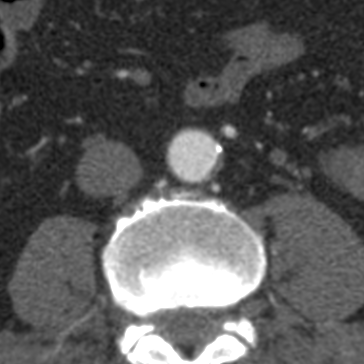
CT angiogram of the abdomen, axial slice.
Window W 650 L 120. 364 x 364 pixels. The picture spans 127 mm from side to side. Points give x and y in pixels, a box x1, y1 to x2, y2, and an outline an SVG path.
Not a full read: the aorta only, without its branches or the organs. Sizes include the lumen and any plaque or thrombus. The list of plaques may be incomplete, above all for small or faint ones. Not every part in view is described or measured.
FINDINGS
Abdominal aorta x1=169 y1=131 x2=221 y2=182: no aneurysm, dissection or stenosis, 19 x 18 mm. Calcified plaque: (x=219, y=149), on the left side.
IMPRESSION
No aneurysm, dissection or stenosis here. Atherosclerosis, with aortic wall calcification.